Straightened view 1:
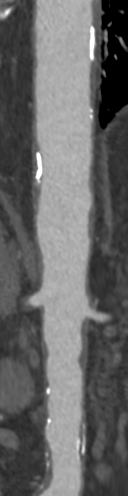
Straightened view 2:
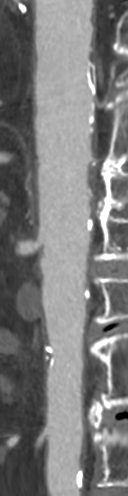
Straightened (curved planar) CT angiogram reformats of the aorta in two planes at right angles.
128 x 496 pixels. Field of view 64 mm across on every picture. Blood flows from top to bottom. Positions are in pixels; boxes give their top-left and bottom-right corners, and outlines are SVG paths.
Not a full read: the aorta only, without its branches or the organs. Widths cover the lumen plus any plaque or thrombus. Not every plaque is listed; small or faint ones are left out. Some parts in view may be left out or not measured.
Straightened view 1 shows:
Aorta from the descending thoracic part to the abdominal part x1=35 y1=0 x2=94 y2=495: no aneurysm, dissection or stenosis, up to about 28 mm wide on this picture. Non-calcified plaque or thrombus: (x=46, y=353); outline M50 466L53 467V478L48 488L44 490L46 471Z; (x=80, y=359). Wall calcification: (x=39, y=173); (x=48, y=391); (x=49, y=421); (x=77, y=442); (x=90, y=110); (x=92, y=40).
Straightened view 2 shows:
Aorta from the descending thoracic part to the abdominal part x1=36 y1=0 x2=94 y2=495: single lumen, without aneurysm or stenosis, up to about 28 mm wide on this picture. Non-calcified plaque or thrombus: (x=89, y=171). Wall calcification: (x=80, y=474); (x=91, y=119); (x=92, y=87).
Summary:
No aneurysm, dissection or stenosis here. Atherosclerosis, with calcified plaque and non-calcified plaque or thrombus.